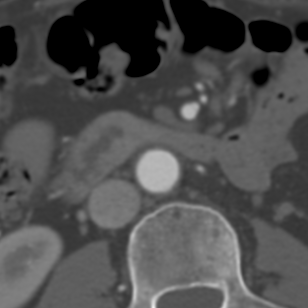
CT angiography of the abdomen, axial slice.
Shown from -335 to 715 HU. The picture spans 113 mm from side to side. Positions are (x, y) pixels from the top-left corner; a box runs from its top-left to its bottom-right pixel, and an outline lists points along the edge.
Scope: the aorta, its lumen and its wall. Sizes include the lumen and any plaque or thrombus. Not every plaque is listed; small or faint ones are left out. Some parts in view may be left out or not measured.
Findings:
Abdominal aorta (136, 150)-(179, 193): not aneurysmal, dissected or narrowed, diameter about 16 mm.
Impression:
No aneurysm, dissection or stenosis here.